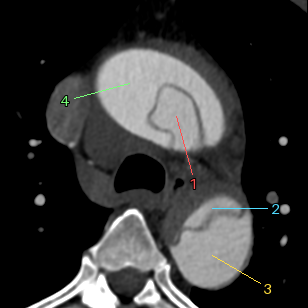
CT angiogram of the chest, axial slice.
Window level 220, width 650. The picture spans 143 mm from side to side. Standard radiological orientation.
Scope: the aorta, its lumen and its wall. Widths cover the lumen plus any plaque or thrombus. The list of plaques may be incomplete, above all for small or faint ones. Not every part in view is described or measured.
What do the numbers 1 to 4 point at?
1. True lumen of the ascending aorta.
2. True lumen of the descending aorta.
3. False lumen of the descending aorta.
4. False lumen of the ascending aorta.
Dissection of the ascending aorta and descending aorta. Stanford type A dissection, since it involves the ascending aorta.